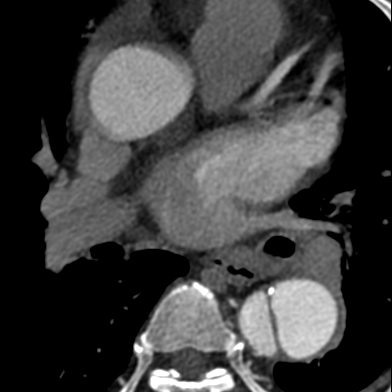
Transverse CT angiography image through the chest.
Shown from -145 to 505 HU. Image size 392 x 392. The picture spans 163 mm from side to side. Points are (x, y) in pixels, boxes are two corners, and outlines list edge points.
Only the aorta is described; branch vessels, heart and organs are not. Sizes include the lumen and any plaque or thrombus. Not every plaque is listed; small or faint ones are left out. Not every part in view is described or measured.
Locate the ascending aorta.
(90, 45)-(190, 141).
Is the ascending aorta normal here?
Slightly wide (borderline), with no dissection or stenosis.
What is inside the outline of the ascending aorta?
Patent lumen: about 250 HU.
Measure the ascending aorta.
About 38 mm wide, cut at a slant.
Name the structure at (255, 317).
True lumen of the descending thoracic aorta.
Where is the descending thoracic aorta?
(239, 278)-(343, 359).
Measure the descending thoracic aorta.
Measuring 42 by 34 mm.
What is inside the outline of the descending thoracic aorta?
True lumen: (255, 317), on the right side, near 330 HU. False lumen: outline (290, 278) (319, 280) (331, 291) (338, 307) (338, 319) (332, 339) (320, 349) (319, 354) (312, 357) (307, 353) (299, 356) (289, 353) (289, 349) (298, 349) (302, 343) (287, 346) (289, 336) (295, 333) (270, 301) (270, 296) (276, 290) (274, 284), on the left side, about 360 HU.
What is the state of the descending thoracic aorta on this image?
Aneurysm with dissection.
The ascending aorta is spared here and on the rest of the scan: Stanford type B.